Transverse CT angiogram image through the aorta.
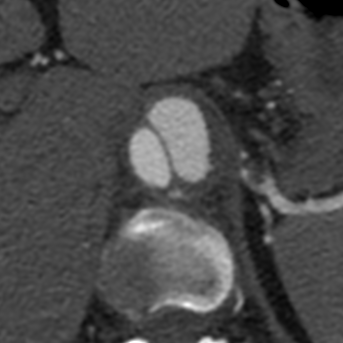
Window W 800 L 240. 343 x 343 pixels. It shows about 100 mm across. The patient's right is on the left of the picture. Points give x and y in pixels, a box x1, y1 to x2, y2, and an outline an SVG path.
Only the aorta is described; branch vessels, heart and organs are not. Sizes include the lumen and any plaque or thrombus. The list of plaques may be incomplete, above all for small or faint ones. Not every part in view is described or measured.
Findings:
Aorta x1=129 y1=99 x2=207 y2=185: dissected, with a true and a false lumen, 26 x 23 mm. True lumen: (x=150, y=162), on the right posterior side, near 380 HU. False lumen: outline M162 99L190 101L202 116L207 132V168L199 179H188L180 171L171 160L166 141L159 139V131L148 118Z, on the left anterior side, about 340 HU.
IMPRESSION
Dissection of the aorta.